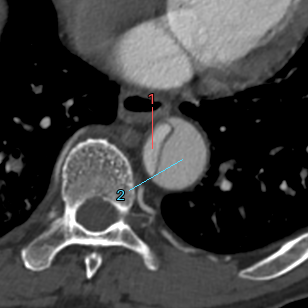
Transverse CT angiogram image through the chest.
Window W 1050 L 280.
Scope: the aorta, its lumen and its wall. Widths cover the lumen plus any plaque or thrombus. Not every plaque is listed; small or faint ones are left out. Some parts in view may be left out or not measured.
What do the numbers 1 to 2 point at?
1. True lumen of the descending aorta.
2. False lumen of the descending aorta.
Dissection of the descending aorta.